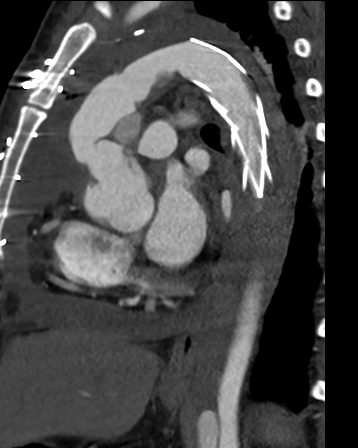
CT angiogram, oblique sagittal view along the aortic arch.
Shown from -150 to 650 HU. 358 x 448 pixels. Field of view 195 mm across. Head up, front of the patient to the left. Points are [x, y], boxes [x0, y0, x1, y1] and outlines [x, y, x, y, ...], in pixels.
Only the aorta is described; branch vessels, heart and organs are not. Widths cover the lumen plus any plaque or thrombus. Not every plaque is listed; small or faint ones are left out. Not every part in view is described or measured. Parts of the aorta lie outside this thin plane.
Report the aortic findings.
Ascending aorta [69, 82, 161, 203]: not aneurysmal, dissected or narrowed, up to about 28 mm wide on this picture.
Aorta from the arch to the descending thoracic part [93, 13, 299, 447]: dissected, though this cut is not the best view of it, up to about 36 mm wide on this picture. True lumen: outline [186, 41, 227, 57, 226, 63, 241, 73, 254, 98, 255, 138, 261, 145, 259, 186, 252, 188, 247, 179, 236, 146, 243, 142, 237, 126, 204, 82, 191, 81, 177, 70, 171, 77, 158, 75, 156, 81, 103, 80, 109, 75, 120, 77, 126, 66, 152, 51]; outline [252, 289, 260, 294, 257, 301, 259, 313, 256, 315, 250, 354, 247, 358, 237, 398, 237, 447, 218, 447, 218, 425, 220, 424, 217, 422, 219, 418, 219, 379, 223, 375, 229, 352, 236, 337, 238, 319, 246, 298, 245, 294]. False lumen: outline [203, 411, 214, 412, 218, 433, 205, 434, 204, 440, 214, 441, 217, 443, 216, 447, 200, 447, 198, 443, 197, 424], about 290 HU. Non-calcified plaque or thrombus: [256, 243]; [258, 321]. Bright stent struts ring the lumen.